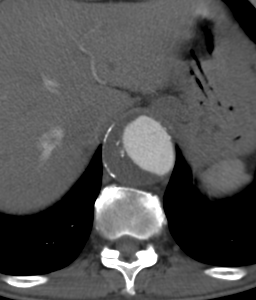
Axial CT angiogram image of the aorta.
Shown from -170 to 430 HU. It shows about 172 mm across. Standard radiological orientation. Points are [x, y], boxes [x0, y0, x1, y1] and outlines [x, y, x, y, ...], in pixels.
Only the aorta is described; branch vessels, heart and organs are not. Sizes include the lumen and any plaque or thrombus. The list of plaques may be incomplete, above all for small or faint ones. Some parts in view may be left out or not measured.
Findings:
Aorta [103, 114, 173, 184]: aneurysmal, measuring 49 by 48 mm. Contrast-filled lumen: outline [140, 116, 145, 116, 159, 122, 160, 126, 169, 136, 173, 159, 168, 170, 162, 174, 141, 167, 132, 159, 124, 146, 123, 136, 126, 127], on the left anterior side. Non-calcified wall material: outline [131, 114, 140, 115, 125, 127, 122, 136, 122, 142, 125, 148, 122, 149, 120, 153, 123, 159, 127, 154, 141, 168, 160, 175, 157, 179, 145, 184, 131, 184, 119, 179, 108, 168, 103, 156, 103, 149, 108, 145, 107, 143, 112, 133, 119, 124, 116, 122], along the right posterior wall.
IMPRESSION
Aneurysm of the aorta. Non-calcified plaque or thrombus.